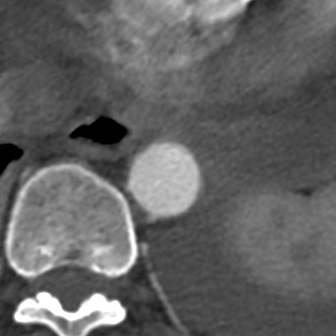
Axial CT angiography image of the chest.
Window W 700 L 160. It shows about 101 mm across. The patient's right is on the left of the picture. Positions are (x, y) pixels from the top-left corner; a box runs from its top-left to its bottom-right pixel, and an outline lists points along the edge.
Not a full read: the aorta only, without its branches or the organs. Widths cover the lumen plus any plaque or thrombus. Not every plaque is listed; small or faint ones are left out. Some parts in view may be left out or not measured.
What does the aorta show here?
Descending aorta (130, 145)-(196, 213): normal, measuring 21 by 20 mm. Patent lumen: near 320 HU.